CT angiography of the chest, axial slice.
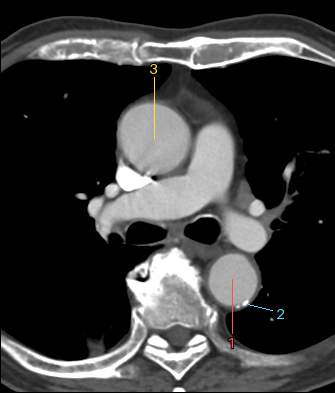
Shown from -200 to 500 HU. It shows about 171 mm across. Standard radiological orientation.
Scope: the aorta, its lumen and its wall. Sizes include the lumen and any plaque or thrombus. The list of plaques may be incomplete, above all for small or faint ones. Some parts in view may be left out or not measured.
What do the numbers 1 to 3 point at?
1. Contrast-filled lumen of the descending aorta.
2. Calcified plaque in the descending aorta.
3. Contrast-filled lumen of the ascending aorta.
Borderline calibre of the ascending aorta. Atherosclerosis, with aortic wall calcification.